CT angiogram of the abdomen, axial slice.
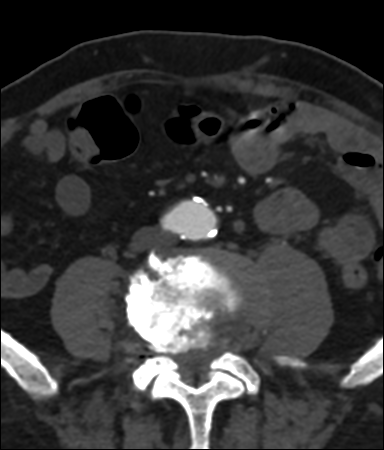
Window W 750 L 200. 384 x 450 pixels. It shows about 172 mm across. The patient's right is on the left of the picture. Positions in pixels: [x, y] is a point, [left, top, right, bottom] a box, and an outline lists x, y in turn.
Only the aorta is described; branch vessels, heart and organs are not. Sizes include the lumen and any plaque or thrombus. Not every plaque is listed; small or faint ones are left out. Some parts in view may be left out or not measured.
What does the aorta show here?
Abdominal aorta outline [195, 194, 204, 196, 204, 201, 216, 217, 216, 235, 212, 239, 180, 239, 161, 226, 161, 219, 166, 212]: not aneurysmal, dissected or narrowed, measuring 25 by 20 mm. Calcified plaque: [183, 237], along the right posterior wall; [197, 198], on the anterior side; [213, 233], on the left posterior side.